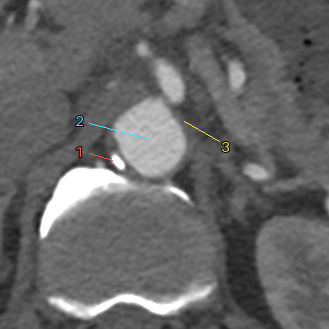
CT angiography of the abdomen, axial slice.
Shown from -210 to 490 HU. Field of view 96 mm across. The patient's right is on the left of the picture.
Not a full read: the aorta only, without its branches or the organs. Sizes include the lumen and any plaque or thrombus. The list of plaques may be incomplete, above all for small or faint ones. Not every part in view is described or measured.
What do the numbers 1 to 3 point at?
1. Wall calcification in the abdominal aorta.
2. Lumen of the abdominal aorta.
3. Non-calcified wall material in the abdominal aorta.
No aneurysm, dissection or stenosis here. Atherosclerosis, with calcified plaque and non-calcified plaque or thrombus.